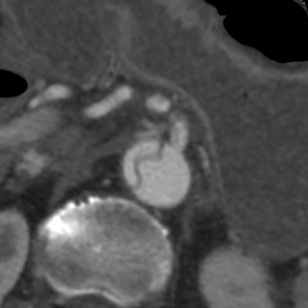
Axial CT angiography image of the aorta.
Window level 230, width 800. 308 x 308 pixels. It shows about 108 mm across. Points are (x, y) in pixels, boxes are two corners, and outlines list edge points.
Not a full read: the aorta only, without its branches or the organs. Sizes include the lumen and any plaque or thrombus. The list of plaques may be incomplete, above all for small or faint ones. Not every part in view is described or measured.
Aorta:
Aorta outline (142, 141) (175, 145) (181, 151) (188, 168) (188, 186) (177, 203) (153, 205) (140, 199) (128, 184) (124, 176) (124, 157): dissection, with two lumens, 25 x 22 mm. True lumen: (142, 150), on the right anterior side, near 330 HU. False lumen: (165, 181), on the left posterior side, near 340 HU.
IMPRESSION
Dissection of the aorta.